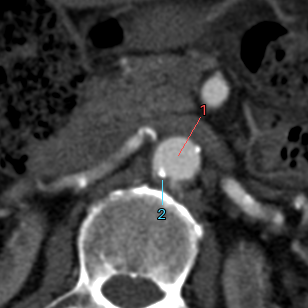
CT angiogram of the abdomen, axial slice.
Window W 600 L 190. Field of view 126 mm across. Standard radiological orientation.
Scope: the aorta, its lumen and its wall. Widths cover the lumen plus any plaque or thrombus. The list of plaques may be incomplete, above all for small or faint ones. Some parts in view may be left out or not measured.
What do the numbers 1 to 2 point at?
1. Contrast-filled lumen of the abdominal aorta.
2. Wall calcification in the abdominal aorta.
No aneurysm, dissection or stenosis here. Aortic wall calcification.